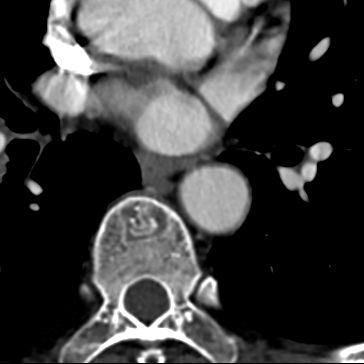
Transverse CT angiography image through the chest.
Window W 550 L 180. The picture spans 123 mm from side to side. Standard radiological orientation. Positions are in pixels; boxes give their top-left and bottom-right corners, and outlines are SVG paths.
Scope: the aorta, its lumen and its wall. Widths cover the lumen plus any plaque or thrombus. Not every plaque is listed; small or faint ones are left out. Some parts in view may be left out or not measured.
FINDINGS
Descending thoracic aorta x1=183 y1=168 x2=245 y2=228: no aneurysm, dissection or stenosis, about 21 mm across.
Conclusion:
No aneurysm, dissection or stenosis here.